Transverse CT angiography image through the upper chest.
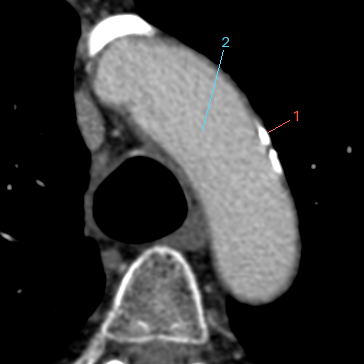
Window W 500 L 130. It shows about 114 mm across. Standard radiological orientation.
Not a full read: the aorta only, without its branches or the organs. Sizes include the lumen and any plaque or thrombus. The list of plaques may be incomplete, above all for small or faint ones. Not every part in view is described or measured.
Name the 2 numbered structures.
1. Wall calcification in the aortic arch.
2. Contrast-filled lumen of the aortic arch.
No aneurysm, dissection or stenosis here. Atherosclerosis, with aortic wall calcification.